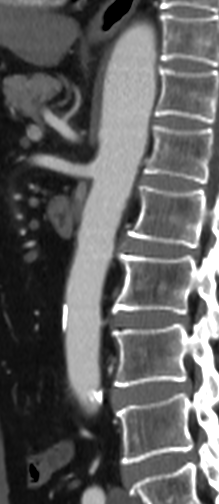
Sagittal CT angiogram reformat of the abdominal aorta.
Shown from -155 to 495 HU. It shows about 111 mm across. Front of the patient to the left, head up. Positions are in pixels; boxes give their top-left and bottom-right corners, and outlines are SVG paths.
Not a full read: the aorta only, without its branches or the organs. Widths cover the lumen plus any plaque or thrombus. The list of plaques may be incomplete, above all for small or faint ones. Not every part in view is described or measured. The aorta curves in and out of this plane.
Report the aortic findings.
Aorta from the diaphragm to the abdominal part outline M137 27H147L152 36L153 98L142 153L119 212L100 286L97 387L102 389L103 397L99 404L89 406L71 387L68 335L62 314L68 300V285L79 248L84 211L94 186L101 150L105 80L118 42Z: not aneurysmal, dissected or narrowed, greatest width here about 25 mm. Wall calcification: (x=65, y=310); (x=98, y=396).